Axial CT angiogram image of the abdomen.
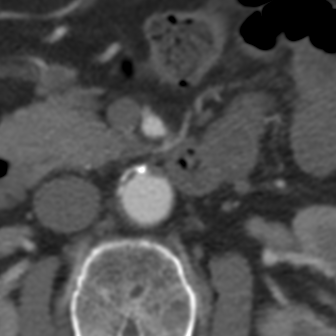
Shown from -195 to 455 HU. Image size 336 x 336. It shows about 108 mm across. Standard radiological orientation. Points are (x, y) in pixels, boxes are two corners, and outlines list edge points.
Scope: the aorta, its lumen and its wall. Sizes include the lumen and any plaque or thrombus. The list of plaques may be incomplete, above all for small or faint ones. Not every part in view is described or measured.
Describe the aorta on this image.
Abdominal aorta (117, 164)-(174, 225): no aneurysm, dissection or stenosis, about 20 mm across. Contrast-filled lumen: outline (136, 174) (160, 176) (170, 185) (170, 208) (153, 223) (135, 221) (121, 202) (124, 185), about 250 HU. Non-calcified plaque or thrombus: (157, 171), on the left anterior side. Calcified plaque: (141, 169), on the right anterior side.